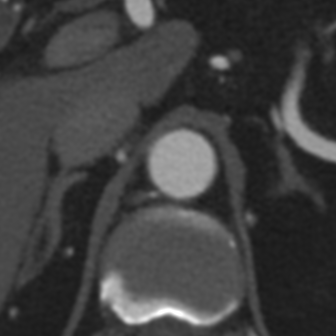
Axial CT angiography image of the aorta.
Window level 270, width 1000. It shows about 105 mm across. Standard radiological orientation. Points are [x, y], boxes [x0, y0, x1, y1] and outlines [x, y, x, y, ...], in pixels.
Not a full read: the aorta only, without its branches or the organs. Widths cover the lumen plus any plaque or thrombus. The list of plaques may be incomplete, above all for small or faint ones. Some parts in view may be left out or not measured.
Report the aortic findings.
Aorta [148, 130, 214, 198]: single lumen, without aneurysm or stenosis, diameter about 21 mm.